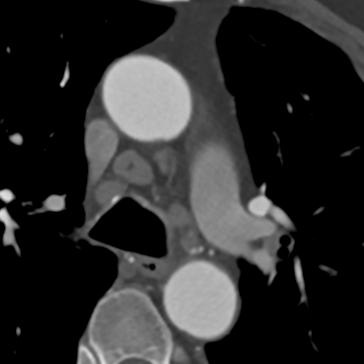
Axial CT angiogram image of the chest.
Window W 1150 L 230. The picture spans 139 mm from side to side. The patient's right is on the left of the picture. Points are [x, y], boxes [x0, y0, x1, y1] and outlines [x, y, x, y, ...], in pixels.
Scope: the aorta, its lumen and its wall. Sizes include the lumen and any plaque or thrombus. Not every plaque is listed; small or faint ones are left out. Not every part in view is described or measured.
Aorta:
Ascending aorta [104, 58, 190, 139]: no aneurysm, dissection or stenosis, diameter about 33 mm.
Descending aorta [165, 263, 234, 337]: no aneurysm, dissection or stenosis, diameter about 28 mm. Contrast-filled lumen: about 440 HU.
Impression:
No aneurysm, dissection or stenosis here.